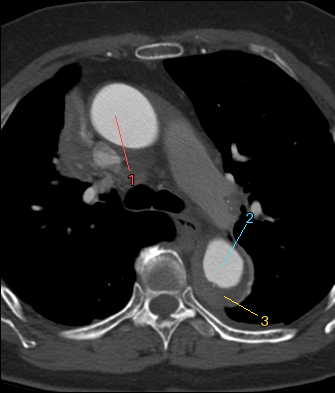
Transverse CT angiography image through the chest.
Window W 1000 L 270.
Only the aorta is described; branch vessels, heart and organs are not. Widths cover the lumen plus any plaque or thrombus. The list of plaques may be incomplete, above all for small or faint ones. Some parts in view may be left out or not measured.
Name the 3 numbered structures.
1. Contrast-filled lumen of the ascending aorta.
2. Contrast-filled lumen of the descending aorta.
3. Wall thickening in the descending aorta.
Non-enhancing wall thickening of the descending aorta.